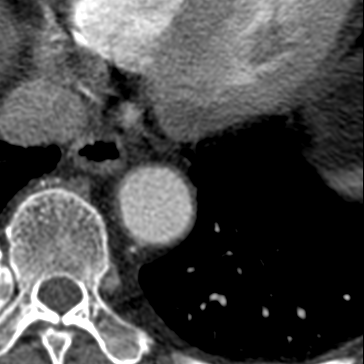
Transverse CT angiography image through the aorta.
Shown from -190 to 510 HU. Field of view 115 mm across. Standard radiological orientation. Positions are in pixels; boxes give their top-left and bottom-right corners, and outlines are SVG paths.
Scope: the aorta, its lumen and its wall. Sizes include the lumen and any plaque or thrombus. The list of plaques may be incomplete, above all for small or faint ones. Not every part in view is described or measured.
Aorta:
Aorta x1=114 y1=163 x2=196 y2=245: not aneurysmal, dissected or narrowed, about 26 mm across. Patent lumen: (x=155, y=205).
IMPRESSION
No aneurysm, dissection or stenosis here.